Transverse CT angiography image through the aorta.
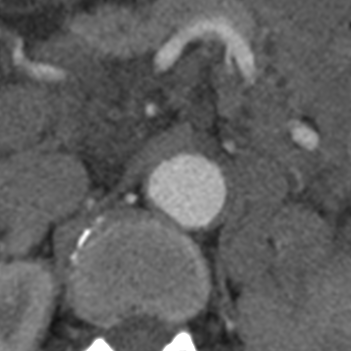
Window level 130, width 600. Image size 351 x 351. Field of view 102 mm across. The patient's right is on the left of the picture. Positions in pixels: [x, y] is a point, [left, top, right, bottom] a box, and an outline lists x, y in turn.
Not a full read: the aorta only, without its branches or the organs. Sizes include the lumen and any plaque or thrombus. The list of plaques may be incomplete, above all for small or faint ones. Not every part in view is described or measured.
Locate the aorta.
[150, 151, 230, 226].
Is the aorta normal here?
No aneurysm, dissection or stenosis.
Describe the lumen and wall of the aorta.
Patent lumen: near 240 HU.
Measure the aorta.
24 x 22 mm.